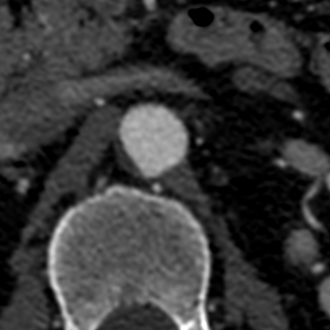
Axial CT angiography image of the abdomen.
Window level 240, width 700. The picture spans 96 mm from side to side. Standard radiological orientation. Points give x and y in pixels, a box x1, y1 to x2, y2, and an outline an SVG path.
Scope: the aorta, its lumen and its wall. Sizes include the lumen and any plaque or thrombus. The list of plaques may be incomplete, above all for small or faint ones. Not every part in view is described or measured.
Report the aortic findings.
Abdominal aorta x1=117 y1=108 x2=183 y2=173: no aneurysm, dissection or stenosis, 20 x 19 mm. Non-calcified wall material: outline M119 138L137 161L139 171L122 161L117 149Z, on the right posterior side.